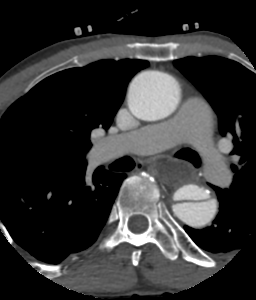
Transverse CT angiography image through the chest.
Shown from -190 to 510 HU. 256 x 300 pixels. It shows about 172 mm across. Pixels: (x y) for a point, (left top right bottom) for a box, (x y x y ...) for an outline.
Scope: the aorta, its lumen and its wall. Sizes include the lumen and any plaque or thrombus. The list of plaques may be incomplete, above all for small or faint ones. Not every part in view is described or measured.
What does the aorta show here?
Ascending aorta (128 71 179 120): borderline in width, below aneurysm size; no dissection or stenosis, measuring 36 by 33 mm.
Descending aorta (173 185 217 226): dissected, with a true and a false lumen, diameter about 29 mm. True lumen: outline (185 185 196 185 199 188 202 187 204 190 206 189 209 191 209 197 203 199 174 199 174 194), on the anterior side. False lumen: outline (211 199 215 200 215 211 212 217 202 225 193 226 186 223 173 210 173 206 180 203 205 202), along the posterior wall, near 340 HU.
The ascending aorta is spared here and on the rest of the scan: Stanford type B.